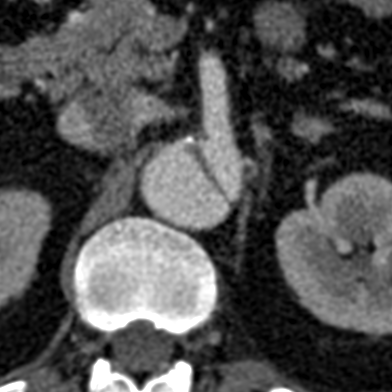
Transverse CT angiography image through the abdomen.
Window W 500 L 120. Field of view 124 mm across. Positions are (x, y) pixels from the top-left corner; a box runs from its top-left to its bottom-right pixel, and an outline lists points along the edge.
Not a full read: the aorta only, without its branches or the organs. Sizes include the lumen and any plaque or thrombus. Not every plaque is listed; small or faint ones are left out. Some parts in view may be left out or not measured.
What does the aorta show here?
[{"segment": "abdominal aorta", "location": "(145, 133)-(239, 226)", "finding": "dissected and aneurysmal", "size": "about 30 mm across", "true lumen": "outline (211, 133) (226, 137) (239, 161) (239, 187) (232, 198) (227, 197) (204, 155) (201, 142), along the left anterior wall", "false lumen": "outline (177, 141) (184, 143) (184, 152) (197, 163) (196, 169) (228, 205) (211, 224) (176, 224) (147, 201) (147, 166), along the right posterior wall, near 200 HU"}]